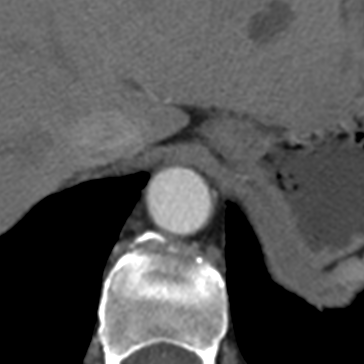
CT angiogram of the aorta, axial slice.
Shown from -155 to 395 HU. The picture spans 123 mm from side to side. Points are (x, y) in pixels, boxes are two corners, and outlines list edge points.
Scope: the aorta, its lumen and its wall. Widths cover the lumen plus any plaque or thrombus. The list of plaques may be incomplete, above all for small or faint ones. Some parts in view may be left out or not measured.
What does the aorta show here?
Aorta: (151, 169)-(207, 232)
- finding: single lumen, without aneurysm or stenosis
- size: 22 x 19 mm
- lumen: about 240 HU